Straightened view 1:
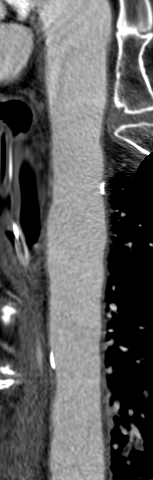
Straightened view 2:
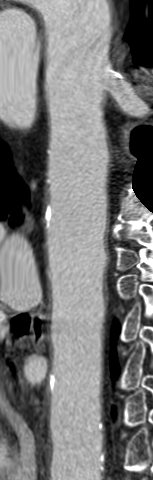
CT angiogram: the aorta straightened along its center line, two perpendicular views.
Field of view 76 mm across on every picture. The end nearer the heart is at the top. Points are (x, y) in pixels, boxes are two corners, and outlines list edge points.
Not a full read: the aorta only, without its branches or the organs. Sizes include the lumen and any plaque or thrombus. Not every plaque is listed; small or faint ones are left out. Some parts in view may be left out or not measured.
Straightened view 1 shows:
Aorta from the ascending part to the descending thoracic part (36, 0)-(112, 479): wider than usual in the descending part, greatest width here about 33 mm. Non-calcified wall material: (49, 178); outline (50, 382) (56, 383) (50, 414) (53, 428) (51, 441) (48, 440) (45, 419) (48, 415); (103, 380). Wall calcification: (52, 362); (102, 186).
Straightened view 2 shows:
Aorta from the ascending part to the descending thoracic part outline (17, 0) (106, 0) (111, 28) (107, 59) (131, 88) (118, 101) (110, 97) (102, 109) (112, 155) (107, 177) (110, 261) (103, 325) (104, 479) (47, 479) (50, 358) (48, 330) (44, 329) (48, 278) (42, 225) (42, 161) (51, 132) (45, 84) (47, 42) (41, 12): mildly dilated in the descending part, up to about 34 mm wide on this picture. Non-calcified wall material: (48, 324); (49, 447). Wall calcification: (48, 214); (52, 381); (117, 74).
Conclusion:
Mild dilatation of the descending aorta. Atherosclerosis, with calcified plaque and non-calcified plaque or thrombus.